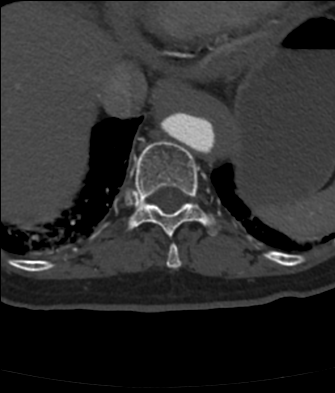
Axial CT angiogram image of the aorta.
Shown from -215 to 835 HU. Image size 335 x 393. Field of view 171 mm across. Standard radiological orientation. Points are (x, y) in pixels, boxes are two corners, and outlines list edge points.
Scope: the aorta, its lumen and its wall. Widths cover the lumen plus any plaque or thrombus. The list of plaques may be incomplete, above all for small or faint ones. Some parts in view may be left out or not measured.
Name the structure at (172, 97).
False lumen of the aorta.
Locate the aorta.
Outline (166, 80) (175, 80) (192, 90) (205, 93) (230, 113) (232, 118) (231, 144) (220, 159) (206, 158) (194, 148) (169, 135) (161, 127) (153, 110) (153, 93).
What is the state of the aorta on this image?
Dissected, with a true and a false lumen.
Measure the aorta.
Cut lengthwise, about 27 mm wide.
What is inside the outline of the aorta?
True lumen: (194, 131), near 520 HU. False lumen: (172, 97), about 80 HU.